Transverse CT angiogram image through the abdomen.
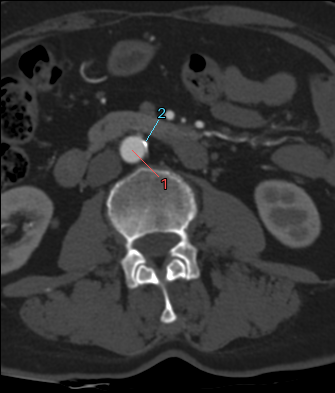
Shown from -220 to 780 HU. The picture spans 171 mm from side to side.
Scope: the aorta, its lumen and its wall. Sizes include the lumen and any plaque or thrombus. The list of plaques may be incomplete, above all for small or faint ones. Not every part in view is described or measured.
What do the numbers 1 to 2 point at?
1. Contrast-filled lumen of the abdominal aorta.
2. Calcified plaque in the abdominal aorta.
No aneurysm, dissection or stenosis here. Atherosclerosis, with calcified plaque.